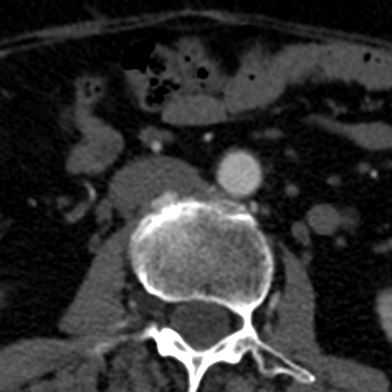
Transverse CT angiogram image through the abdomen.
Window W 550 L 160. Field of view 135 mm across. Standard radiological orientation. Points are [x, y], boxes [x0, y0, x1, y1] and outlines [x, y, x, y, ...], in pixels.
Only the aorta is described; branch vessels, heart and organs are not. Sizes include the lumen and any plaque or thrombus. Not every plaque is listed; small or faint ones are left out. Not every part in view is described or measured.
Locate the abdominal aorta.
[220, 155, 258, 191].
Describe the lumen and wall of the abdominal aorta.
Patent lumen: about 230 HU.
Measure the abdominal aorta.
Diameter about 13 mm.
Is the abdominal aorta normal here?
Normal.